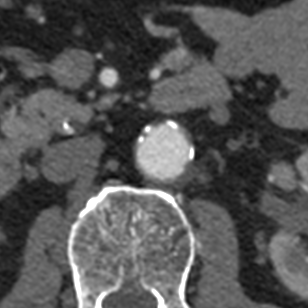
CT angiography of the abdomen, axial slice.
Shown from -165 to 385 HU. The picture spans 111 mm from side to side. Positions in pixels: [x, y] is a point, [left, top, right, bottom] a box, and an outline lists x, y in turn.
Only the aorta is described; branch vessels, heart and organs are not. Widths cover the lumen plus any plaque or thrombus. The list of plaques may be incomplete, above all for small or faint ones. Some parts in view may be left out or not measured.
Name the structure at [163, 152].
Contrast-filled lumen of the abdominal aorta.
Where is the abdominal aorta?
Outline [161, 122, 178, 124, 195, 148, 193, 160, 173, 177, 156, 177, 139, 162, 142, 130].
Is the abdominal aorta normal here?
No aneurysm, dissection or stenosis.
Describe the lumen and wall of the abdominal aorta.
Contrast-filled lumen: near 250 HU. Calcified plaque: [147, 129], on the right anterior side; [173, 125], along the anterior wall; [191, 153], along the left wall.
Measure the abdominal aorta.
Measuring 21 by 20 mm.